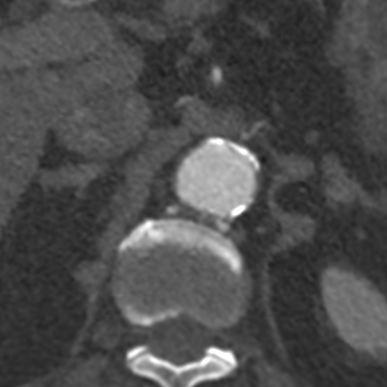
CT angiography of the aorta, axial slice.
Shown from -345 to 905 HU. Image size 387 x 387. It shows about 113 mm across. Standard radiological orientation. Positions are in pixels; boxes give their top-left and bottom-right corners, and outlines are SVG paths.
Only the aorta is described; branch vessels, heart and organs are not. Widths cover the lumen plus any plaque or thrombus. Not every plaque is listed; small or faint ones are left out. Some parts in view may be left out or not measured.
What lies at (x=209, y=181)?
Lumen of the aorta.
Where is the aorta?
Outline M208 135L234 140L257 156L255 198L236 217L215 219L178 196L182 159Z.
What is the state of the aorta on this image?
Single lumen, without aneurysm or stenosis.
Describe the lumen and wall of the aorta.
Lumen: outline M208 149L227 154L234 150L245 161L243 166L249 165L255 173V189L245 199L235 197L227 208L204 213L178 196V170L190 151L201 154Z. Wall calcification: (x=219, y=141), along the anterior wall; (x=238, y=210), along the left posterior wall.
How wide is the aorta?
About 24 mm across.